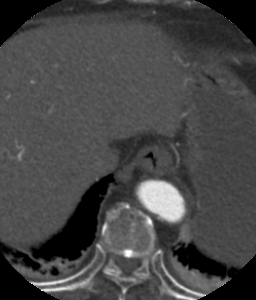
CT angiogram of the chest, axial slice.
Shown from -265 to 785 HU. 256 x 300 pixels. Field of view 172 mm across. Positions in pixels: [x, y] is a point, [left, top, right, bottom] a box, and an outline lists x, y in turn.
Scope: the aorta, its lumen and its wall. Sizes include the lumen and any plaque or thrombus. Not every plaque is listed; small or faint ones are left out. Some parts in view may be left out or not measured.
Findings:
Descending thoracic aorta [137, 178, 184, 222]: no aneurysm, dissection or stenosis, short axis about 23 mm (oblique cut).
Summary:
No aneurysm, dissection or stenosis here.